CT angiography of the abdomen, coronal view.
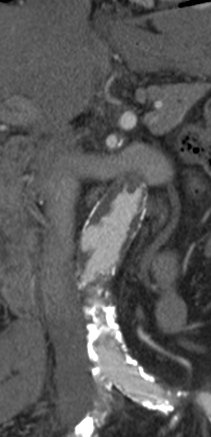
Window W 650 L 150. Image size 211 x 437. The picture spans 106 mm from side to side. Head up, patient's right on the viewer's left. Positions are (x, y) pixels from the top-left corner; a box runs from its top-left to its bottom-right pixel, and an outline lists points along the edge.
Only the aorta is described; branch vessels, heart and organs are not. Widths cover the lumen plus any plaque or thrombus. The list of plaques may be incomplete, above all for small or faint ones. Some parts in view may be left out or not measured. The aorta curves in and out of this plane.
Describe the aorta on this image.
Abdominal aorta outline (117, 185) (145, 185) (147, 206) (104, 286) (125, 352) (156, 388) (100, 388) (86, 348) (90, 319) (82, 308) (92, 296) (76, 280) (82, 230) (97, 201) (106, 201): wall thickened by plaque or thrombus, with at most mild narrowing of the lumen, greatest width here about 23 mm. Patent lumen: (105, 250); (119, 369). Non-calcified wall material: outline (82, 250) (91, 252) (83, 273) (78, 266) (78, 258); outline (100, 273) (104, 276) (105, 284) (96, 292) (105, 297) (107, 301) (99, 305) (98, 299) (92, 297) (86, 290) (85, 282) (92, 283); outline (118, 185) (136, 185) (137, 188) (132, 194) (126, 192) (124, 188) (112, 201) (112, 212) (100, 219) (101, 225) (91, 224) (93, 215) (101, 203) (110, 200) (108, 196) (117, 192). Calcified plaque: (95, 371); (108, 386); (110, 310); (129, 360).